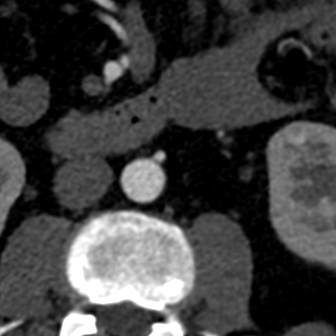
CT angiogram of the abdomen, axial slice.
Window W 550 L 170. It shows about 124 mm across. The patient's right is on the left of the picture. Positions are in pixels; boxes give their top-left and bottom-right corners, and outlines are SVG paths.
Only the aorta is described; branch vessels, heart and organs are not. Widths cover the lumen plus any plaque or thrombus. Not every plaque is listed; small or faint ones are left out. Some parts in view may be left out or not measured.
FINDINGS
Abdominal aorta outline M136 161H152L162 172L160 189L149 200H136L125 191L123 172Z: unremarkable, diameter about 15 mm.
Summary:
Normal aorta here.